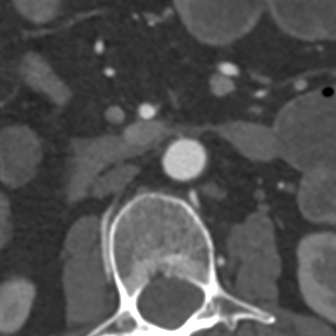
Axial CT angiography image of the abdomen.
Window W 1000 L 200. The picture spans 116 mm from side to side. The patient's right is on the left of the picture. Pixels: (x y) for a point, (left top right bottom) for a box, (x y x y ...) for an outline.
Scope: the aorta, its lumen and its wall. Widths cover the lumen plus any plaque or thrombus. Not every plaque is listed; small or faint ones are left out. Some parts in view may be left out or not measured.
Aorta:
Abdominal aorta outline (177 140 194 140 202 148 204 165 195 176 174 178 165 171 166 151): normal, about 14 mm across.
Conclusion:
Normal aorta here.